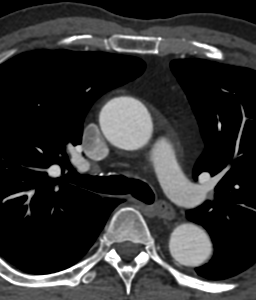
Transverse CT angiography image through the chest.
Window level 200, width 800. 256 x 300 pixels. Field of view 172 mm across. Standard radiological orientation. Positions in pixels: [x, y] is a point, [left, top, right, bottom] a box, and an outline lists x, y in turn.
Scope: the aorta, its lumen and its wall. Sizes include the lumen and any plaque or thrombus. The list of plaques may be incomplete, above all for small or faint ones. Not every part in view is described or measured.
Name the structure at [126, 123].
Contrast-filled lumen of the ascending aorta.
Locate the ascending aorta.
[99, 97, 152, 149].
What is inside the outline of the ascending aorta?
Contrast-filled lumen: about 370 HU.
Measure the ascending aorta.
About 36 mm across.
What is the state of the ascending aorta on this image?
Borderline calibre; not dissected or narrowed.
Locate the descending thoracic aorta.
[169, 224, 210, 265].
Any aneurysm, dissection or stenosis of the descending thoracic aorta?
Unremarkable.
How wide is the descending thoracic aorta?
Diameter about 28 mm.
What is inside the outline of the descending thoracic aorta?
Contrast-filled lumen: near 350 HU.